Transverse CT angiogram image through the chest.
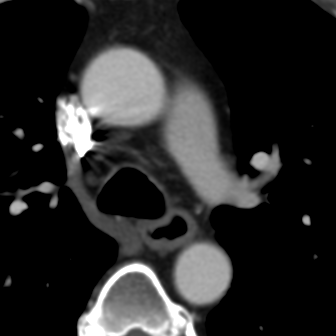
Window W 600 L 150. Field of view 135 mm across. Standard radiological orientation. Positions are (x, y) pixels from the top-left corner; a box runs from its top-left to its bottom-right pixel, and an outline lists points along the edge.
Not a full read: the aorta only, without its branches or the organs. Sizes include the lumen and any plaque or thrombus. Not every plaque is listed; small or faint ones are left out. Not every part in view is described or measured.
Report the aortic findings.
[{"segment": "ascending aorta", "location": "outline (117, 48) (129, 48) (144, 55) (163, 79) (163, 107) (151, 119) (136, 124) (114, 124) (101, 116) (92, 116) (82, 102) (82, 82) (88, 67) (102, 53)", "finding": "single lumen, without aneurysm or stenosis", "size": "diameter about 32 mm", "patent lumen": "about 260 HU"},
{"segment": "descending aorta", "location": "outline (194, 244) (208, 244) (218, 249) (226, 257) (230, 268) (228, 283) (210, 302) (187, 300) (175, 281) (175, 268) (180, 256)", "finding": "not aneurysmal, dissected or narrowed", "size": "measuring 24 by 22 mm"}]